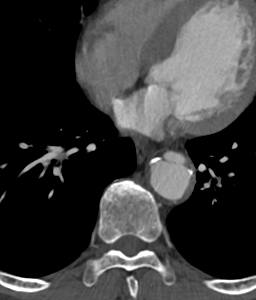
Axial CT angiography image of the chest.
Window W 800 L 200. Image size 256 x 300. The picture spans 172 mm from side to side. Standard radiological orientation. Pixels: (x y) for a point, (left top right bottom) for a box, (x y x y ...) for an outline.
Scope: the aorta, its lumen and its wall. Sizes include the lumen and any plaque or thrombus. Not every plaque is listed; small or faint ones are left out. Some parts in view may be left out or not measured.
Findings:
Descending aorta (146 151 194 203): dilated, about 35 mm across. Contrast-filled lumen: outline (167 152 176 153 183 157 184 161 182 164 187 169 186 172 189 177 183 193 180 197 175 199 163 196 154 189 151 183 153 165 160 161 167 162 164 156). Non-calcified wall material: outline (147 164 151 168 150 183 153 189 163 197 170 199 171 203 162 202 152 192 146 177), along the right posterior wall; outline (185 155 192 163 190 168 187 168 183 164), on the left anterior side; outline (191 178 193 179 193 184 190 192 179 202 177 200 184 193), on the left posterior side. Wall calcification: (154 160), along the right anterior wall; (190 172), along the left wall.
Summary:
Dilatation of the descending aorta. Calcified and non-calcified wall material.